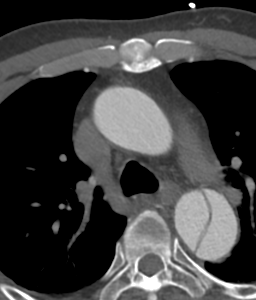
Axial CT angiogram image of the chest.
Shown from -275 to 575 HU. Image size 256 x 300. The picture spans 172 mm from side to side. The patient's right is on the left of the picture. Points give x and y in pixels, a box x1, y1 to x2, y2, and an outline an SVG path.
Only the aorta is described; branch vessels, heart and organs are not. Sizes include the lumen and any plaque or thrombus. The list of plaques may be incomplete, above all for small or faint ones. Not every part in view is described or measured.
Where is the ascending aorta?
Outline M111 88H131L141 92L154 102L166 119L170 129L171 141L164 151L148 153L121 146L110 140L99 129L94 116L96 100L103 92Z.
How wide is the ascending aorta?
Short axis about 38 mm (oblique cut).
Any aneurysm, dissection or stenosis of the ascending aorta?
Borderline in width, below aneurysm size; no dissection or stenosis.
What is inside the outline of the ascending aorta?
Lumen: about 310 HU.
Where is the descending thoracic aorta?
Outline M203 189L213 190L221 195L231 208L236 222V233L233 243L226 253L215 259L199 257L184 241L175 226V210L181 197L192 191H200Z.
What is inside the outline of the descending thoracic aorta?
True lumen: outline M192 191L201 193L202 195L200 197L204 199L208 208V213L206 214L208 218L204 226V234L199 237L194 250L184 241L175 226V210L177 203L183 195Z, along the right wall, about 330 HU. False lumen: (x=219, y=245), along the left posterior wall, about 320 HU.
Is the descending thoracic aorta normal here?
Dissected, with a true and a false lumen.
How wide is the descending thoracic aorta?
About 39 mm wide, cut at a slant.
The ascending aorta is spared here and on the rest of the scan: Stanford type B.